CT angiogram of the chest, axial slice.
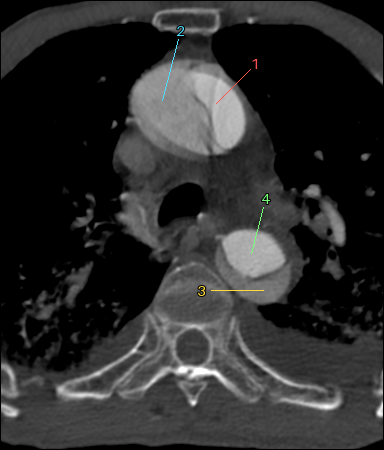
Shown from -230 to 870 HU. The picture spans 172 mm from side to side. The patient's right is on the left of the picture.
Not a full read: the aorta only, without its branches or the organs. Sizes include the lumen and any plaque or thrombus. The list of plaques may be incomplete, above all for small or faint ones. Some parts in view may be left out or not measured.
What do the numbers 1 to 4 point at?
1. True lumen of the ascending aorta.
2. False lumen of the ascending aorta.
3. False lumen of the descending thoracic aorta.
4. True lumen of the descending thoracic aorta.
Dissection of the ascending aorta and descending thoracic aorta. The ascending aorta is involved: Stanford type A.